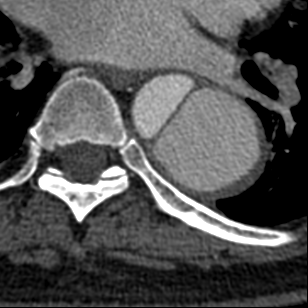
CT angiogram of the chest, axial slice.
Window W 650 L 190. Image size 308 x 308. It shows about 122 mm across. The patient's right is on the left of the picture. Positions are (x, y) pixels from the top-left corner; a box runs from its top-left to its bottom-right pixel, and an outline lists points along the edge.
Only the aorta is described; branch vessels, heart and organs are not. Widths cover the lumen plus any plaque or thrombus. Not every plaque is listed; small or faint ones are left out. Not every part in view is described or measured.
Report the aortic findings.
Descending aorta (131, 71)-(263, 197): aneurysm with dissection, 58 x 42 mm. True lumen: outline (170, 73) (188, 76) (194, 80) (194, 85) (157, 134) (143, 138) (136, 130) (132, 117) (137, 92) (155, 76), on the right anterior side, about 300 HU. False lumen: (214, 139), on the left posterior side, near 220 HU. Non-calcified plaque or thrombus: outline (194, 76) (212, 81) (217, 87) (212, 89) (203, 86) (192, 91), on the anterior side; outline (257, 162) (259, 165) (255, 174) (241, 189) (221, 197) (200, 197) (178, 187) (184, 185) (196, 191) (219, 190) (248, 174) (248, 170), along the left posterior wall; outline (255, 120) (263, 134) (262, 151) (259, 150), on the left side.